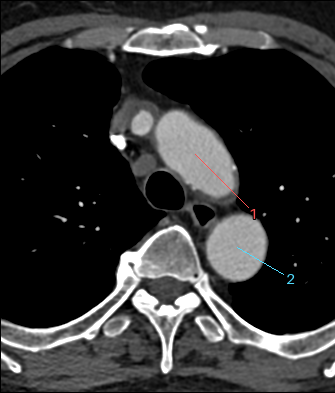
Transverse CT angiography image through the chest.
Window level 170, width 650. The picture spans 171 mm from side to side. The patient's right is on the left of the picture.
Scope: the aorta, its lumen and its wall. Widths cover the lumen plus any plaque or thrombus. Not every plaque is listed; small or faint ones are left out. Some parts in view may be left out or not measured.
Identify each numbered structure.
1. Patent lumen of the ascending aorta.
2. Patent lumen of the descending aorta.
No aneurysm, dissection or stenosis here.